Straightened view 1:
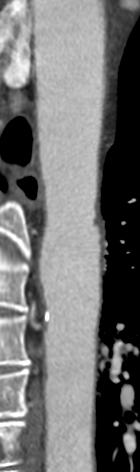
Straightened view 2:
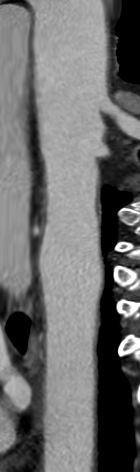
CT angiography: the aorta straightened along its center line, two perpendicular views.
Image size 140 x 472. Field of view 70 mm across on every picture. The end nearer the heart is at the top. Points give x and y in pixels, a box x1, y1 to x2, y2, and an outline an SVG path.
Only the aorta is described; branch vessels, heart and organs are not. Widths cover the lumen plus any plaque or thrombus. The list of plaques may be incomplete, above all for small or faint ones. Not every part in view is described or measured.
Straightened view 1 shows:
Aorta from the ascending part to the descending thoracic part: outline M34 0H100L102 3V102L92 223L98 234V266L92 352L94 373L90 392L91 471H48L50 419L46 389L50 370L47 363L48 330L43 316L47 302L41 275L48 205L40 150Z
- finding: no aneurysm, dissection or stenosis
- size: up to about 34 mm wide on this picture
- calcified plaque: (x=47, y=316)
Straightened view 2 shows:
Aorta from the ascending part to the descending thoracic part: outline M29 0L101 1L104 86L116 108L98 113L103 150L93 157L92 205L100 282L90 342L93 386L88 471H46L48 311L40 260L49 216L48 166L36 77L37 13Z
- finding: slightly wide in the ascending part (borderline), with no dissection or stenosis
- size: up to about 35 mm wide on this picture
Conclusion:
Borderline calibre of the proximal ascending aorta. Atherosclerosis, with calcified plaque.